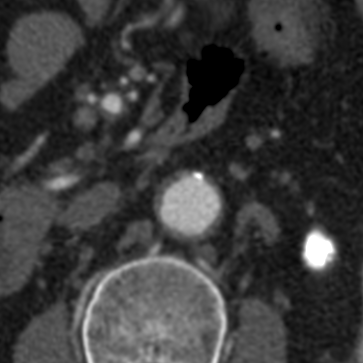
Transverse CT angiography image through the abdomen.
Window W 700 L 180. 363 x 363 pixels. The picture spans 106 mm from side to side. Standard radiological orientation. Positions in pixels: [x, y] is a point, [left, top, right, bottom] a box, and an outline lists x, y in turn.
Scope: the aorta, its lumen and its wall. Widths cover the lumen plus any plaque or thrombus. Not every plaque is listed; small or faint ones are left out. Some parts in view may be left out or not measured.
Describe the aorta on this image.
Abdominal aorta outline [178, 173, 202, 173, 220, 196, 216, 224, 197, 238, 169, 234, 154, 214, 154, 197, 159, 187]: single lumen, without aneurysm or stenosis, measuring 20 by 19 mm. Lumen: outline [191, 176, 213, 189, 218, 196, 218, 210, 201, 232, 187, 233, 164, 222, 161, 206, 164, 194, 183, 177]. Non-calcified plaque or thrombus: outline [177, 174, 180, 179, 163, 194, 160, 215, 156, 216, 154, 197, 159, 187], on the right anterior side, about 70 HU. Calcified plaque: [198, 176], on the left anterior side.